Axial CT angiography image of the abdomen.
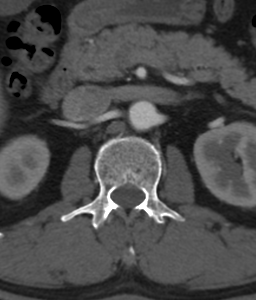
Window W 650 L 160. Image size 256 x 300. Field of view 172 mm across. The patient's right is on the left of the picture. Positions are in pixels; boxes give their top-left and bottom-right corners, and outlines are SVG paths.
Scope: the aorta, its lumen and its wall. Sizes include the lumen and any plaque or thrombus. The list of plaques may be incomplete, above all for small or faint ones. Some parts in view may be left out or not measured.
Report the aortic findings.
Abdominal aorta x1=130 y1=101 x2=157 y2=128: not aneurysmal, dissected or narrowed, 19 x 18 mm.